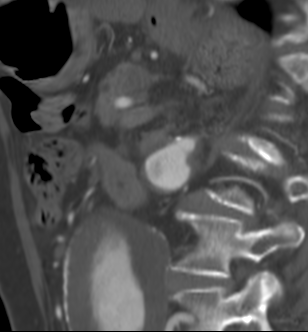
Sagittal CT angiography reformat of the abdominal aorta.
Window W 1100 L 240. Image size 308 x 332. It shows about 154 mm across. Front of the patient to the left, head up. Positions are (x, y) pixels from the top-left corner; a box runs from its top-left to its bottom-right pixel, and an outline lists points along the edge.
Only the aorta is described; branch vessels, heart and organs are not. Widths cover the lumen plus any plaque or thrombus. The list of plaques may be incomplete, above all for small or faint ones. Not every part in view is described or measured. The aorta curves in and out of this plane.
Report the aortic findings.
Abdominal aorta (141, 140)-(195, 194): not aneurysmal, dissected or narrowed, greatest width here about 21 mm. Non-calcified plaque or thrombus: (160, 192).
Abdominal aorta (60, 210)-(173, 330): aneurysmal dilatation, greatest width here about 50 mm. Lumen: outline (106, 237) (123, 240) (126, 245) (125, 254) (130, 257) (127, 263) (130, 267) (128, 271) (131, 272) (142, 292) (142, 308) (145, 311) (141, 330) (100, 330) (94, 317) (91, 301) (91, 275) (95, 255), about 360 HU. Non-calcified plaque or thrombus: (149, 257), near 30 HU.